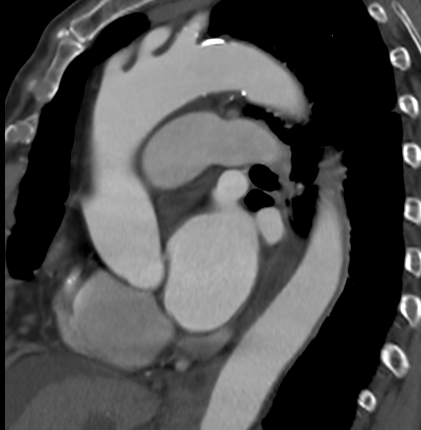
Oblique sagittal (candy-cane) CT angiography reformat of the thoracic aorta.
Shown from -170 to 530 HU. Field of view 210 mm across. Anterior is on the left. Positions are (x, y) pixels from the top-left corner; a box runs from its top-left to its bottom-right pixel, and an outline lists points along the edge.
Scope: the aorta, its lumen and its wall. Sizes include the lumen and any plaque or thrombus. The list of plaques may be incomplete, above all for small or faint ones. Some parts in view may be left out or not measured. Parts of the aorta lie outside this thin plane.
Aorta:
Aorta from the ascending part to the arch outline (195, 38) (196, 45) (220, 38) (262, 53) (291, 78) (297, 109) (241, 97) (241, 89) (212, 89) (188, 99) (164, 114) (130, 155) (130, 171) (155, 224) (89, 224) (84, 208) (98, 191) (93, 131) (105, 71) (120, 63) (128, 73) (142, 55) (158, 58): single lumen, without dissection or stenosis; this cut does not show the true width, greatest width here about 31 mm. Calcified plaque: (214, 41); (243, 93).
Aorta from the descending thoracic part to the diaphragm outline (330, 153) (338, 168) (330, 176) (336, 179) (336, 199) (347, 215) (348, 227) (346, 277) (340, 294) (294, 361) (280, 368) (246, 429) (202, 429) (222, 370) (297, 273) (310, 249) (308, 241) (319, 221) (316, 210) (326, 176) (323, 166): not aneurysmal, dissected or narrowed, greatest width here about 26 mm. Non-calcified wall material: (328, 193).
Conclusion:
No dissection or stenosis here. Atherosclerosis, with calcified and non-calcified wall material.